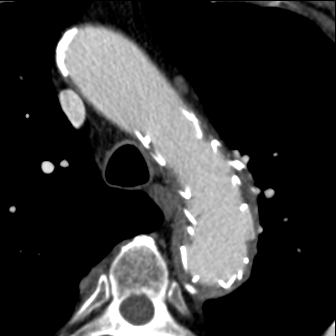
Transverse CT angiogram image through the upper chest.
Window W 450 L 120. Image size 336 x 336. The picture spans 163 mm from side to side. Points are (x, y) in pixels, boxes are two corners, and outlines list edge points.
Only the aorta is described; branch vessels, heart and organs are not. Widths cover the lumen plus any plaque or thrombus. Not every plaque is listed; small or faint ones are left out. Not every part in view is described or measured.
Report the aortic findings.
Aortic arch: outline (73, 26) (104, 28) (133, 44) (186, 107) (190, 121) (224, 148) (231, 165) (244, 176) (251, 193) (252, 266) (235, 290) (223, 295) (202, 294) (181, 276) (177, 266) (175, 210) (156, 182) (155, 151) (144, 136) (124, 129) (98, 110) (80, 87) (59, 71) (56, 48)
- finding: mild dilatation
- size: seen along its length, about 38 mm in width
- lumen: outline (84, 28) (110, 30) (143, 54) (185, 106) (184, 122) (228, 164) (227, 180) (239, 192) (235, 210) (248, 216) (249, 237) (238, 269) (218, 284) (201, 283) (187, 267) (192, 224) (202, 215) (189, 206) (195, 194) (149, 145) (155, 132) (125, 129) (68, 74) (66, 50), about 220 HU
- non-calcified plaque or thrombus: outline (156, 164) (171, 167) (183, 187) (180, 198) (187, 203) (183, 218) (191, 221) (191, 225) (184, 233) (192, 239) (190, 244) (177, 244) (174, 206) (156, 182); outline (178, 257) (186, 263) (192, 281) (227, 288) (229, 292) (223, 295) (216, 295) (215, 290) (212, 291) (212, 295) (207, 295) (203, 291) (199, 292) (190, 281) (186, 281) (181, 276) (177, 266); outline (230, 166) (242, 173) (248, 185) (251, 193) (250, 215) (245, 210) (246, 202) (240, 198) (237, 184) (239, 177) (229, 171)
- wall calcification: (60, 50)
Very bright spots ring the wall: stent struts or dense calcium.